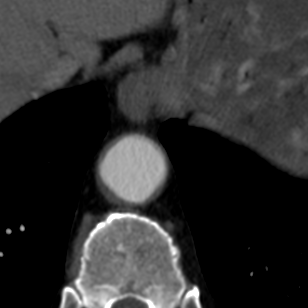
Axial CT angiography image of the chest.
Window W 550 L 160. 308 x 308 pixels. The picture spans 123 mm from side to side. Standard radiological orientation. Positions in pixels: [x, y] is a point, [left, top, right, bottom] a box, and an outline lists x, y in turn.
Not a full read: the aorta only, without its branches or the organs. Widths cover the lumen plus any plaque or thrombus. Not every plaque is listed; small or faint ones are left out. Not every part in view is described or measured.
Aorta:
Descending thoracic aorta outline [118, 134, 142, 135, 163, 156, 163, 187, 149, 201, 117, 203, 107, 198, 98, 188, 98, 154, 103, 144]: single lumen, without aneurysm or stenosis, 29 x 28 mm. Patent lumen: near 250 HU. Non-calcified wall material: [107, 193], on the right posterior side; [108, 144], on the right anterior side.
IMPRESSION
No aneurysm, dissection or stenosis here. Atherosclerosis, with non-calcified plaque or thrombus.